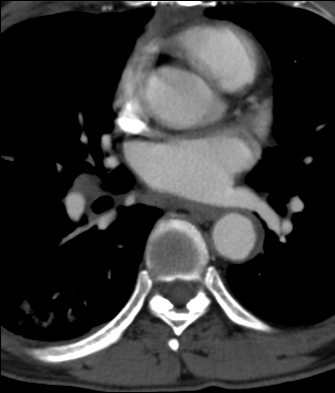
Axial CT angiography image of the chest.
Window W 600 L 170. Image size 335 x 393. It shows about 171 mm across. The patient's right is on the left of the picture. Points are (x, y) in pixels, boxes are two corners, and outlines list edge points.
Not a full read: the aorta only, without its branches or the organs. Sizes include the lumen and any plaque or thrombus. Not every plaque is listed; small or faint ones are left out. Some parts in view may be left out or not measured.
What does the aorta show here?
Proximal ascending aorta outline (163, 69) (198, 77) (207, 86) (211, 92) (211, 101) (198, 121) (190, 125) (170, 123) (143, 99) (143, 90) (148, 77): no aneurysm, dissection or stenosis, about 27 mm wide, cut at a slant. Lumen: about 240 HU.
Descending thoracic aorta outline (235, 208) (253, 212) (264, 226) (264, 244) (248, 260) (235, 261) (224, 257) (216, 249) (212, 238) (216, 220) (224, 212): no aneurysm, dissection or stenosis, about 27 mm across. Lumen: (234, 235), about 260 HU. Non-calcified wall material: (260, 232), along the left wall, about 30 HU.